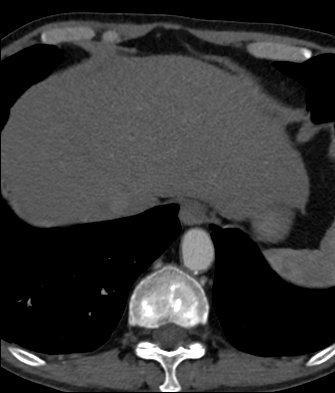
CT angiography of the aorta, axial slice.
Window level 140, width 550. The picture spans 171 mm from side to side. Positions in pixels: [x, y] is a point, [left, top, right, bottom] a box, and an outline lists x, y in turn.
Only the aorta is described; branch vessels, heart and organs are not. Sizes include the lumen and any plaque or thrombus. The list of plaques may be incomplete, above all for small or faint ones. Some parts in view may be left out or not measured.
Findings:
Aorta outline [192, 229, 204, 231, 213, 247, 213, 258, 204, 269, 191, 270, 183, 262, 183, 238]: not aneurysmal, dissected or narrowed, about 16 mm wide, cut at a slant.
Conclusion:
No aneurysm, dissection or stenosis here.